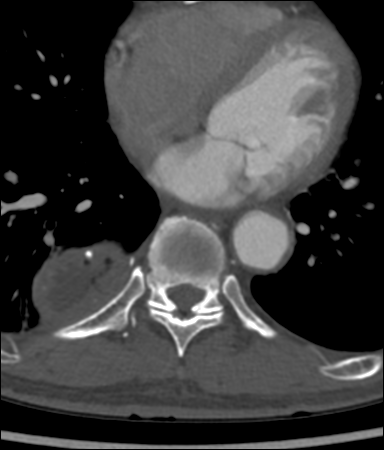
CT angiogram of the chest, axial slice.
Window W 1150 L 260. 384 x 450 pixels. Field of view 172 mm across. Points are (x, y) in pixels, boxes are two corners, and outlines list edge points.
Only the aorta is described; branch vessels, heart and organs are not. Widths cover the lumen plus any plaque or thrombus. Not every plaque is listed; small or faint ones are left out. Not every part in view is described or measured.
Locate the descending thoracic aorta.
Outline (252, 212) (266, 213) (278, 219) (287, 231) (287, 246) (272, 267) (251, 266) (243, 263) (237, 254) (234, 230) (239, 222).
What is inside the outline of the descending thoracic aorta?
Lumen: near 410 HU.
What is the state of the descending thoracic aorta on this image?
Not aneurysmal, dissected or narrowed.
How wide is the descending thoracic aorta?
25 x 24 mm.